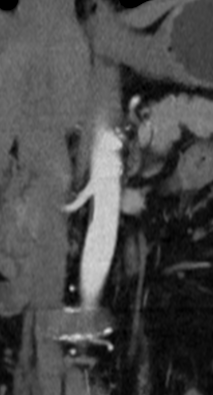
CT angiogram of the abdomen, coronal view.
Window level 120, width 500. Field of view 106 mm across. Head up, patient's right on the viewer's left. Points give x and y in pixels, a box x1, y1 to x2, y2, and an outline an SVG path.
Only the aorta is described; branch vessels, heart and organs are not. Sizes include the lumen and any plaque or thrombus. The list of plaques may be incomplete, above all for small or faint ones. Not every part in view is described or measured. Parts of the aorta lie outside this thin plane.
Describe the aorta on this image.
Abdominal aorta x1=82 y1=130 x2=120 y2=300: no aneurysm, dissection or stenosis, cut off-center by this plane.